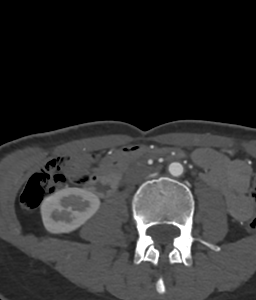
CT angiogram of the abdomen, axial slice.
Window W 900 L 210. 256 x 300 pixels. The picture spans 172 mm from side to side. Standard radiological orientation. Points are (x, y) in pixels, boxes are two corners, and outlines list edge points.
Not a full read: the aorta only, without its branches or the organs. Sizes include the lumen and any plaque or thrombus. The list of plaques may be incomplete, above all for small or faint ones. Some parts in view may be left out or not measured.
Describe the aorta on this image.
[{"segment": "abdominal aorta", "location": "(169, 163)-(182, 175)", "finding": "no aneurysm, dissection or stenosis", "size": "about 9 mm across", "lumen": "about 390 HU"}]